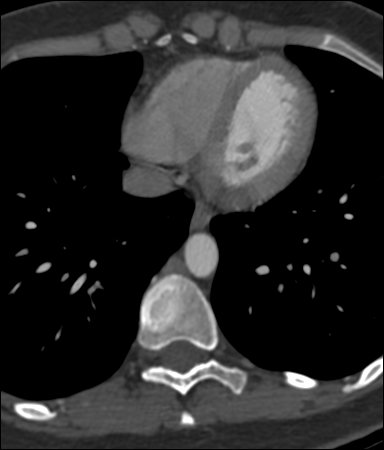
Transverse CT angiography image through the aorta.
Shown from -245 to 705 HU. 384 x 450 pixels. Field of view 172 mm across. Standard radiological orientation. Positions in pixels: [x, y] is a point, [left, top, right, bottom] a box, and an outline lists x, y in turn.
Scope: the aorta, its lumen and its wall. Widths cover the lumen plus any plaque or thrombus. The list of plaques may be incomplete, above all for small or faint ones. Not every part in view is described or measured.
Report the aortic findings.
Aorta [186, 234, 216, 275]: unremarkable, short axis about 14 mm (oblique cut). Patent lumen: about 350 HU.